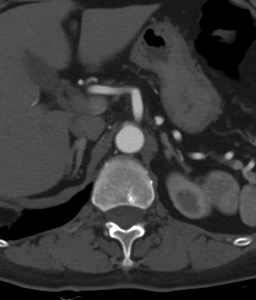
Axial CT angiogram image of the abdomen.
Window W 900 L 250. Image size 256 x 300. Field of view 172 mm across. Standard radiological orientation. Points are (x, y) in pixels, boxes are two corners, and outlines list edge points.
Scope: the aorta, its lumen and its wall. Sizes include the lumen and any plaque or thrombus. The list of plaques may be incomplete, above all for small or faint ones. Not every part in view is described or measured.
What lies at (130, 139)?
Patent lumen of the abdominal aorta.
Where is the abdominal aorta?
(116, 125)-(143, 152).
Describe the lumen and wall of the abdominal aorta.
Patent lumen: about 420 HU.
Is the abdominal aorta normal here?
No aneurysm, dissection or stenosis.
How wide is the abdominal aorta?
Diameter about 19 mm.